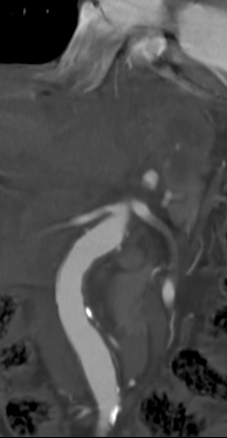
CT angiogram of the abdomen, coronal view.
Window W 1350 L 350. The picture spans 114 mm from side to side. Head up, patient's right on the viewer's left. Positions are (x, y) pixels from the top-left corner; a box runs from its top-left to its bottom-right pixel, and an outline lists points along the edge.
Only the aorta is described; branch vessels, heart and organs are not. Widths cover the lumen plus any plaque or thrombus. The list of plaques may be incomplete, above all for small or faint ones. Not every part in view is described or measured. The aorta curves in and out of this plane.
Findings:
Abdominal aorta outline (119, 205) (126, 206) (125, 224) (132, 230) (113, 250) (91, 261) (84, 271) (86, 286) (80, 291) (95, 316) (86, 319) (99, 321) (90, 325) (115, 361) (120, 402) (99, 402) (61, 319) (57, 281) (80, 236) (107, 220): no aneurysm, dissection or stenosis, up to about 15 mm wide on this picture. Non-calcified plaque or thrombus: (84, 282); (85, 299); (128, 228). Calcified plaque: (89, 313).
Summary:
No aneurysm, dissection or stenosis here. Atherosclerosis, with calcified plaque and non-calcified plaque or thrombus.